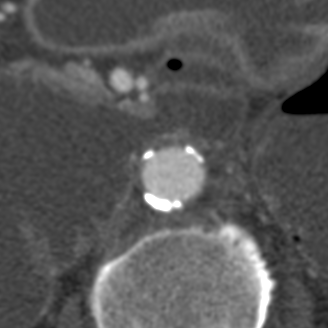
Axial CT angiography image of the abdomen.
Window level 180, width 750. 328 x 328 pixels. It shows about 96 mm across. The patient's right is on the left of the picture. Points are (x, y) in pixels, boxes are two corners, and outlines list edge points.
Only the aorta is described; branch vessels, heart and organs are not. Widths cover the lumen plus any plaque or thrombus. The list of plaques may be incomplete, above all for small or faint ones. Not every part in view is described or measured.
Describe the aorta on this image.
Abdominal aorta outline (157, 142) (190, 142) (209, 161) (206, 192) (183, 212) (173, 215) (153, 210) (138, 193) (138, 162): single lumen, without aneurysm or stenosis, about 22 mm across. Lumen: outline (171, 147) (183, 149) (183, 154) (192, 156) (193, 162) (200, 163) (204, 170) (200, 188) (185, 201) (145, 190) (145, 161) (156, 158) (157, 151), about 310 HU. Wall calcification: (147, 155), on the right anterior side; (156, 203), along the posterior wall; (189, 150), along the left anterior wall.